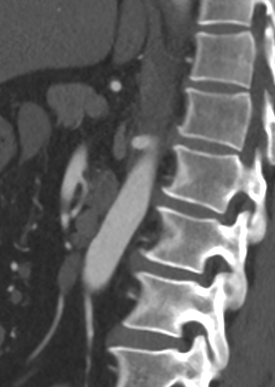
CT angiography of the abdomen, sagittal view.
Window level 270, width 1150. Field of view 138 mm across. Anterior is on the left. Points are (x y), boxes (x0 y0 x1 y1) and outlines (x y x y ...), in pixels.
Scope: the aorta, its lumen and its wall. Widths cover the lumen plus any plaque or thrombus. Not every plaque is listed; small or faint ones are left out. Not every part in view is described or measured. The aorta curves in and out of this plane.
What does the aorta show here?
Descending thoracic aorta: (157 0 192 33)
- finding: non-enhancing wall thickening beside the lumen
- size: only partly in this plane
- lumen: (180 2)
- wall thickening: (178 16)
Abdominal aorta: outline (137 136 150 136 156 143 152 150 153 177 148 203 143 217 125 245 108 279 98 288 89 288 83 270 90 243 100 231 129 173 146 153 144 149 132 144)
- finding: single lumen, without aneurysm or stenosis
- size: greatest width here about 16 mm